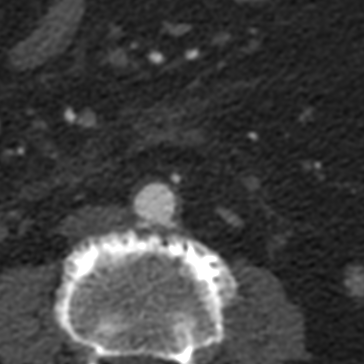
Transverse CT angiography image through the abdomen.
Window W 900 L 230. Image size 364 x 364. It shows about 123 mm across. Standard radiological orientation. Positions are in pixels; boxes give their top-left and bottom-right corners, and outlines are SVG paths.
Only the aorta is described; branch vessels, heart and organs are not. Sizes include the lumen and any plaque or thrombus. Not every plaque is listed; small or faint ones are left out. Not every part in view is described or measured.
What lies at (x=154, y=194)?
Contrast-filled lumen of the abdominal aorta.
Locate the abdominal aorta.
x1=136 y1=184 x2=174 y2=223.
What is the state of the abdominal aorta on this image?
Single lumen, without aneurysm or stenosis.
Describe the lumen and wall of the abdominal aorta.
Contrast-filled lumen: about 350 HU.
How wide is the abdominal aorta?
Diameter about 14 mm.